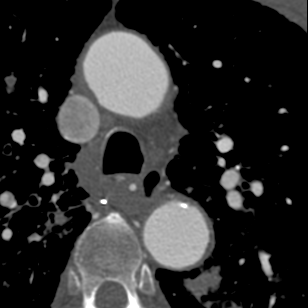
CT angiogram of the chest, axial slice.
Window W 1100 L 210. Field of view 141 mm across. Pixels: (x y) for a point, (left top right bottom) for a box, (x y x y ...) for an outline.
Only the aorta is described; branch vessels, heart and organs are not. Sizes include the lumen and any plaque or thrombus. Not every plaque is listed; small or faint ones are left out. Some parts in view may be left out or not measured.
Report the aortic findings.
Ascending aorta: (83 31 168 117)
- finding: borderline calibre; not dissected or narrowed
- size: short axis about 35 mm (oblique cut)
Descending thoracic aorta: (144 198 209 268)
- finding: not aneurysmal, dissected or narrowed
- size: diameter about 30 mm
- contrast-filled lumen: about 420 HU
- wall calcification: (184 205), on the anterior side